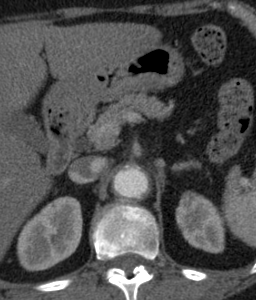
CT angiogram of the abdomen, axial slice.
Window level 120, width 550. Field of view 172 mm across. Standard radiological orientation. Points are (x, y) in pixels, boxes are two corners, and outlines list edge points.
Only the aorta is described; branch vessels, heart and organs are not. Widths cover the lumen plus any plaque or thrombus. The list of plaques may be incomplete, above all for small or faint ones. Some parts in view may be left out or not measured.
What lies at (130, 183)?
Patent lumen of the abdominal aorta.
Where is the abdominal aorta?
(113, 164)-(149, 200).
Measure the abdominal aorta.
Diameter about 25 mm.
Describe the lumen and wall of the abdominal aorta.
Patent lumen: outline (130, 168) (143, 173) (147, 181) (147, 187) (138, 196) (127, 197) (120, 194) (115, 189) (114, 181) (115, 176) (121, 170) (123, 169) (125, 171). Non-calcified plaque or thrombus: (128, 166), along the anterior wall.
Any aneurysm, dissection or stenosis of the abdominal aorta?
Not aneurysmal, dissected or narrowed.